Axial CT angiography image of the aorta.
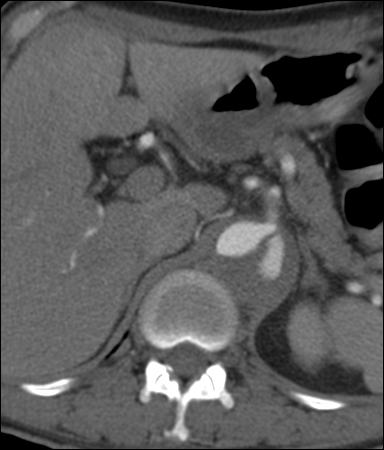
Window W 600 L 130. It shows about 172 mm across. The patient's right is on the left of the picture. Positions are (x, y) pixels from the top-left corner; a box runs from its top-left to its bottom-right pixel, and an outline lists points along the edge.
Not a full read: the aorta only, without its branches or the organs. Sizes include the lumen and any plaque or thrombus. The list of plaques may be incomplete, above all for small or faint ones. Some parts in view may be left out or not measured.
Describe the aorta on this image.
Aorta: outline (248, 216) (263, 216) (278, 222) (290, 234) (296, 249) (296, 264) (290, 279) (275, 293) (263, 297) (247, 297) (232, 291) (221, 280) (215, 265) (215, 249) (221, 234) (233, 222)
- finding: dissection
- size: diameter about 37 mm
- true lumen: (239, 238), on the right anterior side, near 260 HU
- false lumen: outline (277, 242) (281, 243) (281, 254) (277, 261) (272, 263) (278, 264) (278, 271) (265, 270) (264, 261) (270, 257) (270, 248) (275, 249), on the left side, about 220 HU
- non-calcified wall material: (243, 274)